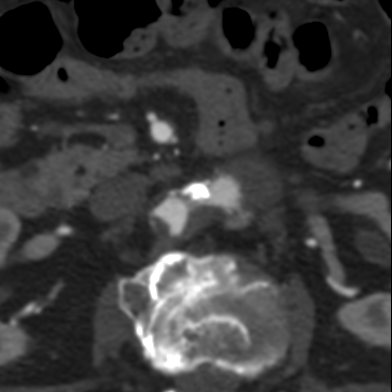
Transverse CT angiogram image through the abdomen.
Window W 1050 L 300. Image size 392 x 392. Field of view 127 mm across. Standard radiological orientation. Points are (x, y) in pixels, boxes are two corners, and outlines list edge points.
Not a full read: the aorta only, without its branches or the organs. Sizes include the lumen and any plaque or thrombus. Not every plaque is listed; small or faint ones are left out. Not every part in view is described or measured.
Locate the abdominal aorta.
(153, 161)-(276, 234).
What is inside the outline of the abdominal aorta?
Contrast-filled lumen: outline (171, 197) (187, 204) (185, 218) (178, 213) (175, 216) (176, 234) (155, 214) (155, 209); outline (219, 179) (228, 179) (236, 185) (237, 196) (230, 207) (208, 202) (209, 187). Non-calcified wall material: outline (184, 175) (189, 175) (190, 180) (172, 186) (168, 190) (169, 197) (156, 205) (157, 192) (168, 181); outline (235, 161) (265, 163) (276, 176) (274, 200) (255, 213) (240, 207) (240, 219) (224, 219) (213, 226) (183, 232) (192, 202) (225, 208) (235, 205) (239, 195) (237, 185) (213, 174) (215, 169). Wall calcification: (204, 192).
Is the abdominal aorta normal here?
Aneurysmal.
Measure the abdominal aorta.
Long axis about 43 mm.